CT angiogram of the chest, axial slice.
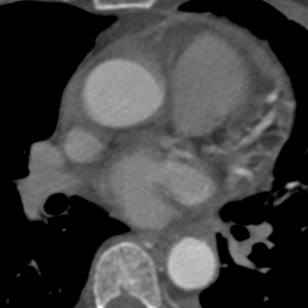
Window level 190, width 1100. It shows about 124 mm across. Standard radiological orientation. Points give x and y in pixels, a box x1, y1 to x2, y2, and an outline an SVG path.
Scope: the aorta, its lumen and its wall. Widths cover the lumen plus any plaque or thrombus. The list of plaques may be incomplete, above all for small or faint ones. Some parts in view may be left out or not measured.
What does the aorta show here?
Ascending aorta x1=85 y1=60 x2=162 y2=126: no aneurysm, dissection or stenosis, short axis about 27 mm (oblique cut). Patent lumen: about 310 HU.
Descending thoracic aorta x1=168 y1=238 x2=215 y2=288: no aneurysm, dissection or stenosis, about 20 mm across. Patent lumen: near 440 HU.